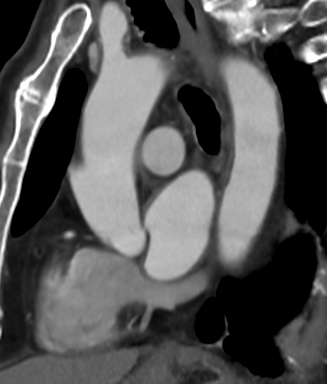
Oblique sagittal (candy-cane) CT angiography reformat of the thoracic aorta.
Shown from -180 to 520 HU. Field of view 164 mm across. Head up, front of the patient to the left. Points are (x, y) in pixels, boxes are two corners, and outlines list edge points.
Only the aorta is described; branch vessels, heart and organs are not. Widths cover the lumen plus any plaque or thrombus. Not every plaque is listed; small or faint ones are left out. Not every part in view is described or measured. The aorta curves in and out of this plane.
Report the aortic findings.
Ascending aorta outline (110, 56) (129, 59) (151, 56) (159, 61) (165, 72) (133, 149) (137, 219) (144, 231) (143, 245) (134, 255) (121, 253) (92, 228) (71, 183) (71, 172) (85, 162) (85, 109) (103, 61): no aneurysm, dissection or stenosis, up to about 30 mm wide on this picture.
Descending thoracic aorta outline (235, 59) (246, 62) (256, 69) (273, 90) (278, 132) (273, 184) (263, 216) (245, 249) (237, 258) (225, 260) (220, 243) (220, 214) (225, 189) (232, 178) (236, 155) (234, 111) (225, 67) (228, 62): single lumen, without aneurysm or stenosis, greatest width here about 22 mm.